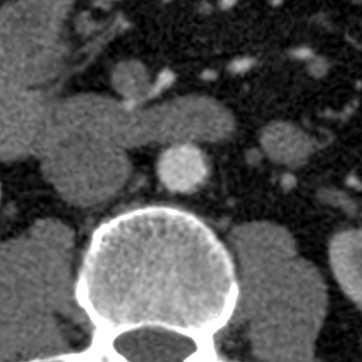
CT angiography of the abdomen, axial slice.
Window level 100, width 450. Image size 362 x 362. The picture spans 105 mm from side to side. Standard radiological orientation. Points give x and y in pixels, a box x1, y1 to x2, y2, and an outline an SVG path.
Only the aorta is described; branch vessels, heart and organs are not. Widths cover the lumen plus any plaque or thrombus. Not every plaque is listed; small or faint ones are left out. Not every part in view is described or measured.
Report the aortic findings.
Abdominal aorta x1=154 y1=144 x2=209 y2=193: no aneurysm, dissection or stenosis, 17 x 15 mm. Lumen: outline M184 144L199 151L206 175L185 191L169 189L159 174V162L169 148L183 150Z.